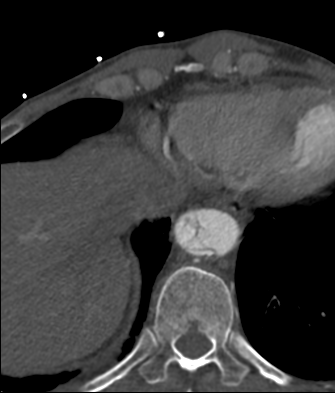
Transverse CT angiography image through the aorta.
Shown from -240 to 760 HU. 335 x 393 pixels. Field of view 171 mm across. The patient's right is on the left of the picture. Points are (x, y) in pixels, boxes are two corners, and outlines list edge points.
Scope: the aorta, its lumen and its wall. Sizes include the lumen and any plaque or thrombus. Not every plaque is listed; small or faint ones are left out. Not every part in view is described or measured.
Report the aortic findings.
Aorta outline (202, 208) (214, 208) (225, 212) (236, 221) (239, 228) (236, 244) (225, 254) (192, 254) (182, 248) (176, 240) (174, 226) (177, 220) (186, 212): dissected, with a true and a false lumen, about 24 mm wide, cut at a slant. True lumen: (185, 232), along the right wall. False lumen: (217, 232), on the left side, near 450 HU.